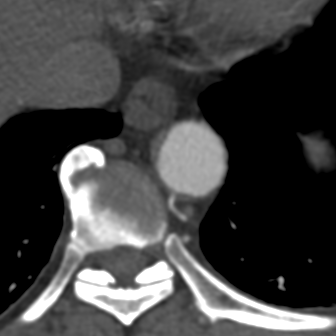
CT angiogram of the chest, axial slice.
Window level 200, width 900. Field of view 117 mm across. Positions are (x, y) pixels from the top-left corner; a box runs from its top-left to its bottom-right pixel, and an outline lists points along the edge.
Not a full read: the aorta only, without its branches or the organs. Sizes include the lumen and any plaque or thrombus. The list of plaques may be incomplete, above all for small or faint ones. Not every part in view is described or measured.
Aorta:
Descending aorta outline (183, 123) (206, 126) (218, 138) (224, 152) (224, 171) (220, 181) (204, 195) (174, 193) (161, 178) (152, 158) (154, 140) (164, 130): no aneurysm, dissection or stenosis, about 26 mm across. Non-calcified wall material: outline (163, 131) (167, 132) (166, 139) (160, 146) (159, 159) (154, 161) (152, 146), on the right anterior side.
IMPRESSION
No aneurysm, dissection or stenosis here. Atherosclerosis, with non-calcified plaque or thrombus.